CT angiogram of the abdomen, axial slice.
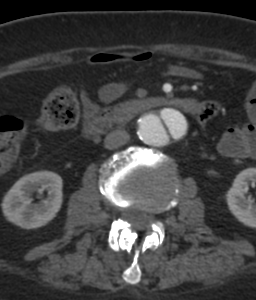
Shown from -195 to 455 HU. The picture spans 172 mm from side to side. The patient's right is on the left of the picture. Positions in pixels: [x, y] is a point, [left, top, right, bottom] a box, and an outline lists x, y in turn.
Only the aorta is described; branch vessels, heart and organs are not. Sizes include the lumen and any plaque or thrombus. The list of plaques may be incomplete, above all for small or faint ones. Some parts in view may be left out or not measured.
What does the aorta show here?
Abdominal aorta: [138, 109, 185, 145]
- finding: dissection
- size: measuring 34 by 24 mm
- true lumen: outline [164, 109, 172, 109, 179, 112, 185, 120, 185, 130, 177, 138, 173, 137, 161, 117, 161, 111], on the left side
- false lumen: outline [149, 114, 159, 119, 167, 136, 167, 140, 164, 144, 154, 145, 146, 143, 146, 137, 143, 137, 138, 130, 140, 124, 145, 120, 143, 117], on the right posterior side, near 270 HU
- non-calcified wall material: outline [156, 110, 160, 110, 160, 117, 173, 138, 169, 141, 160, 119, 151, 113]
- wall calcification: [140, 120], along the right wall; [141, 137], on the right posterior side